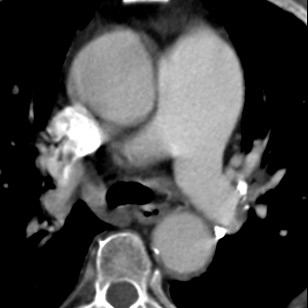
Axial CT angiogram image of the chest.
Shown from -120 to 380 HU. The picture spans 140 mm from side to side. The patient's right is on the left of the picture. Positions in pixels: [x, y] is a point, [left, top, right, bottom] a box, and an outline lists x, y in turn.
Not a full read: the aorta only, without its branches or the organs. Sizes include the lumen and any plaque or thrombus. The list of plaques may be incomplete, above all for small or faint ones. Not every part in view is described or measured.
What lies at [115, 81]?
Contrast-filled lumen of the ascending aorta.
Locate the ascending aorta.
[70, 36, 159, 130].
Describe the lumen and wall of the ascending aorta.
Contrast-filled lumen: near 190 HU.
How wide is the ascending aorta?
Diameter about 43 mm.
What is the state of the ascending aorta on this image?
Mild dilatation; no dissection or stenosis.
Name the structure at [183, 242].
Contrast-filled lumen of the descending aorta.
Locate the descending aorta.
[152, 212, 223, 273].
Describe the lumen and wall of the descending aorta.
Contrast-filled lumen: about 190 HU. Wall calcification: [156, 251], on the right side; [220, 234], along the left wall.
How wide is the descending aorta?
Diameter about 29 mm.
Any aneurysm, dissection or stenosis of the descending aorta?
No aneurysm, dissection or stenosis.